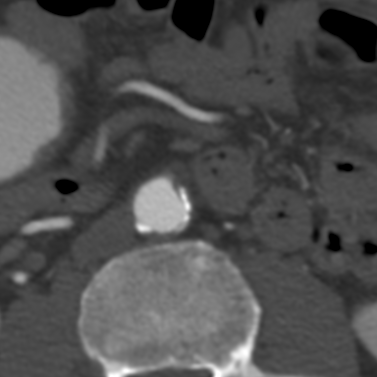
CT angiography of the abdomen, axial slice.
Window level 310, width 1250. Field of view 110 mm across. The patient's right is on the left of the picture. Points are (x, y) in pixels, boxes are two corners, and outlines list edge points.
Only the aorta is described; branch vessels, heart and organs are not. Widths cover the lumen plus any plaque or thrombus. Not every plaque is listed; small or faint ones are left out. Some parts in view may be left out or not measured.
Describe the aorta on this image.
Abdominal aorta: (131, 180)-(190, 234)
- finding: no aneurysm, dissection or stenosis
- size: diameter about 17 mm
- lumen: outline (150, 180) (169, 180) (169, 190) (179, 207) (179, 214) (172, 215) (174, 225) (164, 232) (136, 223) (134, 196), near 570 HU
- wall calcification: (142, 228), on the right posterior side; (187, 206), along the left wall